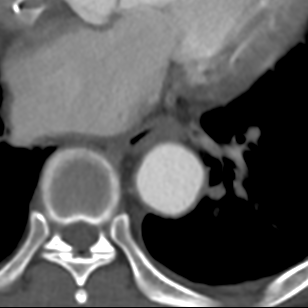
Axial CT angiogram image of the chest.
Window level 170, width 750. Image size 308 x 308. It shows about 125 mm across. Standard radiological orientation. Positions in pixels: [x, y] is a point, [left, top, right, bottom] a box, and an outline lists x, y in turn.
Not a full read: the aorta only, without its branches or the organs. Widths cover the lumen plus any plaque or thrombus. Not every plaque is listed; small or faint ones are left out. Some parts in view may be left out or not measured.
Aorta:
Descending thoracic aorta [137, 144, 202, 213]: not aneurysmal, dissected or narrowed, measuring 28 by 26 mm. Contrast-filled lumen: about 370 HU.
Conclusion:
No aneurysm, dissection or stenosis here.